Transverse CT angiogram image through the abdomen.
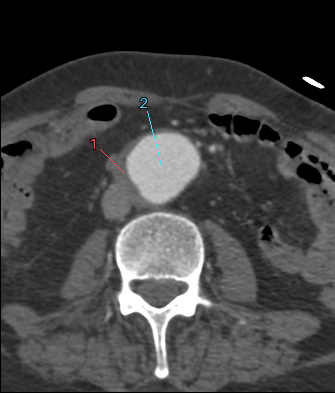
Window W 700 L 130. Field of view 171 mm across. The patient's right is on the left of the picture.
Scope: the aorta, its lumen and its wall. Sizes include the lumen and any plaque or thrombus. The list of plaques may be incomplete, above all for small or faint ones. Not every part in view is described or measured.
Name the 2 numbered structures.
1. Non-calcified plaque or thrombus in the abdominal aorta.
2. Contrast-filled lumen of the abdominal aorta.
Aneurysm of the abdominal aorta. Non-calcified plaque or thrombus.